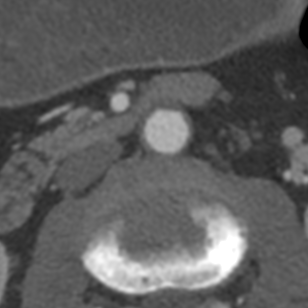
CT angiography of the abdomen, axial slice.
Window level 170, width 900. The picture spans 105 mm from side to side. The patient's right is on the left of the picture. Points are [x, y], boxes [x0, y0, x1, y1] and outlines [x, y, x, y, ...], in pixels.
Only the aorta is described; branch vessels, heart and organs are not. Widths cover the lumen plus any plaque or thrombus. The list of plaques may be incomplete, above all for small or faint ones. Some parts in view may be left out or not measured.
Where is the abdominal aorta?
[142, 104, 188, 152].
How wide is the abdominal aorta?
Diameter about 16 mm.
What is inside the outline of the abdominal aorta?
Patent lumen: about 330 HU.
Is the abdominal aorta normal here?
No aneurysm, dissection or stenosis.